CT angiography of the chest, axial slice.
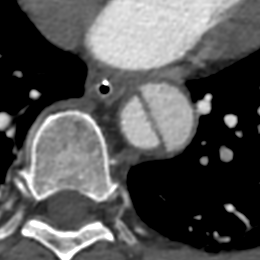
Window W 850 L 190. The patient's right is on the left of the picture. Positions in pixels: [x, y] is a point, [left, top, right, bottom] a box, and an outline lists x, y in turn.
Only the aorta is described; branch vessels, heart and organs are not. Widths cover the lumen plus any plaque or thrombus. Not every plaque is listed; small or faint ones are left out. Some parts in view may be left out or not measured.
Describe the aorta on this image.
Descending aorta: [121, 84, 191, 150]
- finding: dissection
- true lumen: outline [133, 96, 143, 106, 159, 140, 151, 148, 140, 148, 130, 143, 121, 129, 121, 112], along the right posterior wall, about 400 HU
- false lumen: outline [142, 84, 167, 84, 187, 99, 191, 108, 191, 129, 184, 143, 177, 148, 167, 150, 162, 133, 155, 126, 151, 108, 142, 95], on the left side, near 360 HU